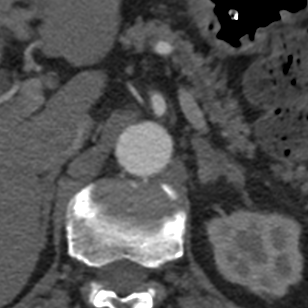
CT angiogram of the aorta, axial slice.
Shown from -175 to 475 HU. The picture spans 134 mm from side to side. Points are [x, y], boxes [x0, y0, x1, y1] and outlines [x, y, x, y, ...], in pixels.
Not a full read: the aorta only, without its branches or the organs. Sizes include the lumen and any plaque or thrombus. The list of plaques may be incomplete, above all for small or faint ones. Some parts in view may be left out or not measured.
Aorta:
Aorta [117, 123, 170, 175]: single lumen, without aneurysm or stenosis, measuring 24 by 22 mm. Patent lumen: about 240 HU.
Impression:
No aneurysm, dissection or stenosis here.